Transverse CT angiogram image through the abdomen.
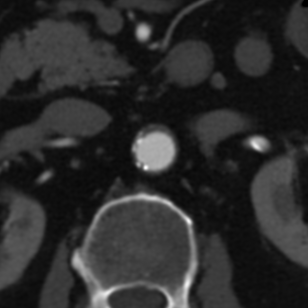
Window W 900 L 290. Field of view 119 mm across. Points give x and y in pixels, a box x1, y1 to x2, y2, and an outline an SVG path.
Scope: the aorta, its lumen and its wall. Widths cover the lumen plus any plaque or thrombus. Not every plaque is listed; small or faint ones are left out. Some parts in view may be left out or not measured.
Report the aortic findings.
Abdominal aorta outline M144 128H161L176 143L173 161L162 170L146 172L135 164L134 141Z: no aneurysm, dissection or stenosis, about 17 mm across. Patent lumen: about 440 HU.